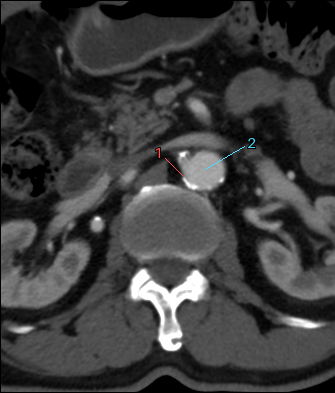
Transverse CT angiogram image through the abdomen.
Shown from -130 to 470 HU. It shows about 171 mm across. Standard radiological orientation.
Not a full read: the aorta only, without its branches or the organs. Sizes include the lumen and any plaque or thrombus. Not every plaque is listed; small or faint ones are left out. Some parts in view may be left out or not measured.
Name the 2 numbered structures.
1. Calcified plaque in the abdominal aorta.
2. Contrast-filled lumen of the abdominal aorta.
No aneurysm, dissection or stenosis here. Atherosclerosis, with aortic wall calcification.